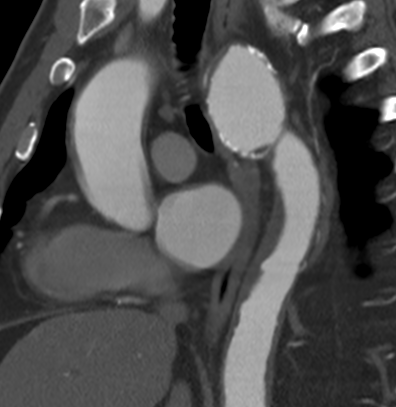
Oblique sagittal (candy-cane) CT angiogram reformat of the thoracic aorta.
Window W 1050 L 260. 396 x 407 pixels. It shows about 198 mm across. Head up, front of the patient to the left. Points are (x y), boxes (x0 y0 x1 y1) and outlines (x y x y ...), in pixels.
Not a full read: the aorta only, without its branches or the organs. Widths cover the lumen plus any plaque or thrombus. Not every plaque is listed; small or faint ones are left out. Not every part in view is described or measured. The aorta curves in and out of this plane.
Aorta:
Ascending aorta (75 61 146 187): no aneurysm, dissection or stenosis, greatest width here about 32 mm.
Descending thoracic aorta (202 43 299 170): aneurysmal dilatation, up to about 37 mm wide on this picture. Lumen: outline (232 46 239 46 245 48 249 53 254 53 269 69 278 86 283 109 280 131 275 139 257 145 247 152 239 150 237 145 234 145 218 130 207 102 214 75). Wall calcification: (228 143); (251 50).
Aorta from the descending thoracic part to the diaphragm outline (299 143 308 154 316 177 317 202 311 239 275 316 262 373 263 406 226 406 226 366 241 321 241 309 261 282 265 272 262 266 277 244 284 224 285 200 277 171): not aneurysmal, dissected or narrowed, only partly in this plane.
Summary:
Aneurysm of the descending thoracic aorta. Aortic wall calcification.